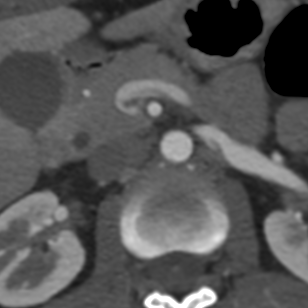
Transverse CT angiogram image through the abdomen.
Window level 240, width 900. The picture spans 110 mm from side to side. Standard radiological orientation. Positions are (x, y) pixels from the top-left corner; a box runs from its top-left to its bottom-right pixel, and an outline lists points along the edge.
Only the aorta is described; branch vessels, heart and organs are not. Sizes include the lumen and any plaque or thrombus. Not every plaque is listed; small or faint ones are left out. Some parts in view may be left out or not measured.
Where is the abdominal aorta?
Outline (169, 132) (184, 132) (192, 142) (192, 151) (182, 161) (172, 161) (161, 152) (161, 142).
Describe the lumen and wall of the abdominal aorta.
Patent lumen: near 400 HU.
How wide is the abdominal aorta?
About 11 mm across.
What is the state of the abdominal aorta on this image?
Unremarkable.